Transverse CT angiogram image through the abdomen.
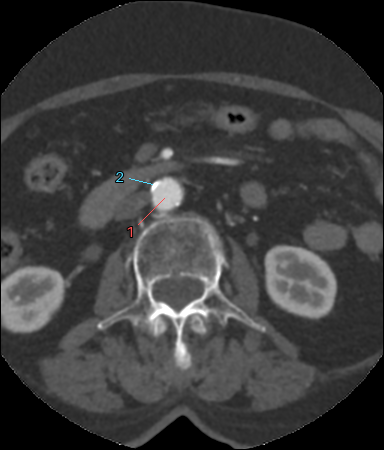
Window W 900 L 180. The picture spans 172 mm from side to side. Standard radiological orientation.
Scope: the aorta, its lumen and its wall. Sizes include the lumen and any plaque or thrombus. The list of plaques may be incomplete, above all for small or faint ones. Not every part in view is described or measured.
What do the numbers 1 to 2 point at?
1. Lumen of the abdominal aorta.
2. Calcified plaque in the abdominal aorta.
No aneurysm, dissection or stenosis here. Atherosclerosis, with aortic wall calcification.